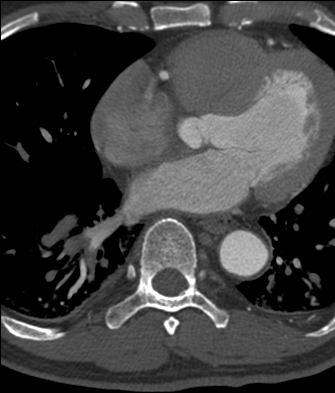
Axial CT angiogram image of the chest.
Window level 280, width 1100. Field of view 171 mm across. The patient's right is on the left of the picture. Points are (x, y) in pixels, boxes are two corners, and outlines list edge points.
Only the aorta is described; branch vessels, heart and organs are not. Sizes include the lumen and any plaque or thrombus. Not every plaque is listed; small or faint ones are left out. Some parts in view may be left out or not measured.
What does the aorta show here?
Descending aorta: (220, 231)-(266, 274)
- finding: not aneurysmal, dissected or narrowed
- size: about 23 mm across